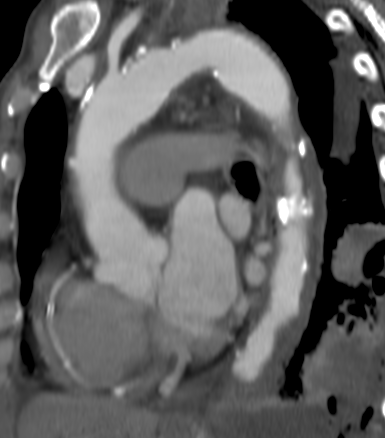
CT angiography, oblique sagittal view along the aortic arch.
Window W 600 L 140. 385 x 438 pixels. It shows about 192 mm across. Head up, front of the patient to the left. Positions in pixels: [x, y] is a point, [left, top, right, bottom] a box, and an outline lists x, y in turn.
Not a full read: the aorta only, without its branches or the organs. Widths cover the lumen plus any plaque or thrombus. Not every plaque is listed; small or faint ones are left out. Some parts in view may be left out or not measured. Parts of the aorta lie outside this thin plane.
FINDINGS
Aorta from the ascending part to the arch outline [209, 32, 238, 34, 258, 47, 287, 88, 231, 89, 214, 75, 212, 63, 190, 70, 112, 147, 107, 182, 130, 238, 94, 238, 88, 195, 73, 164, 85, 115, 83, 87, 102, 84, 109, 74, 127, 74, 126, 62, 138, 64, 147, 54, 170, 52]: not aneurysmal, dissected or narrowed, only partly in this plane. Wall calcification: [88, 94]; [216, 73].
Descending thoracic aorta outline [232, 89, 287, 89, 293, 95, 296, 130, 305, 135, 302, 145, 315, 162, 311, 171, 319, 172, 323, 187, 305, 321, 276, 370, 244, 386, 226, 377, 276, 270, 276, 195, 282, 190, 276, 135]: non-enhancing wall thickening beside a narrowed lumen, only partly in this plane. Patent lumen: [273, 103]; [287, 283]. Wall thickening: [242, 348]; outline [270, 283, 272, 284, 270, 309, 258, 324, 256, 307, 262, 303, 268, 291, 266, 287]; [285, 330]. Wall calcification: [282, 215]; [301, 149]; [304, 266]; [305, 211].
IMPRESSION
Non-enhancing wall thickening of the descending thoracic aorta. Aortic wall calcification.